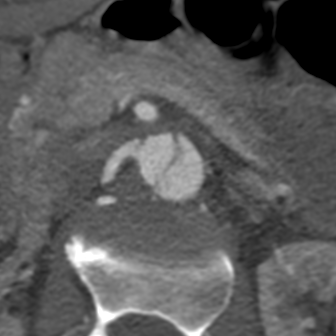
Axial CT angiogram image of the abdomen.
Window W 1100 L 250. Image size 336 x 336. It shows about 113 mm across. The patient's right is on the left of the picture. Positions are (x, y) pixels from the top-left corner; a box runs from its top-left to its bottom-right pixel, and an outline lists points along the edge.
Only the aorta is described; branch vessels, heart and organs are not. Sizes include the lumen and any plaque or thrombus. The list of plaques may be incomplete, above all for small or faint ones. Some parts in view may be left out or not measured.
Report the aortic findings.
Abdominal aorta (136, 133)-(203, 200): dissected, with a true and a false lumen, about 20 mm wide, cut at a slant. True lumen: (155, 154), along the right anterior wall, about 440 HU. False lumen: outline (181, 137) (186, 137) (201, 156) (203, 180) (193, 198) (168, 200) (156, 194) (152, 185) (172, 164), along the left posterior wall, near 410 HU.